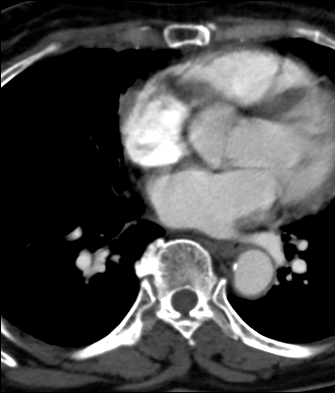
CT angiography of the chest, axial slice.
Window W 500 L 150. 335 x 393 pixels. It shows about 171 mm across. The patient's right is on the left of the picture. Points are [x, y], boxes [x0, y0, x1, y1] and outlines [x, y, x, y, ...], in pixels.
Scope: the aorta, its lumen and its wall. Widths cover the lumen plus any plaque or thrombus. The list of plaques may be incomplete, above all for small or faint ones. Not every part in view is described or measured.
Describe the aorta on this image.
Descending thoracic aorta: [229, 245, 273, 298]
- finding: not aneurysmal, dissected or narrowed
- size: 28 x 22 mm
- contrast-filled lumen: [253, 272], about 250 HU
- non-calcified wall material: [232, 274], on the right side; outline [248, 245, 259, 246, 262, 250, 249, 249, 232, 264, 234, 255], along the anterior wall